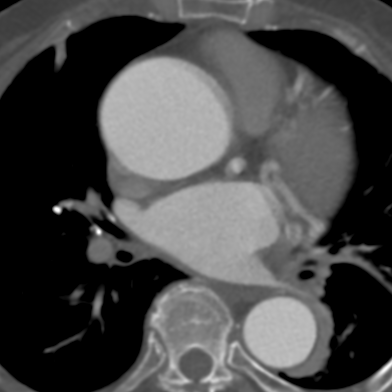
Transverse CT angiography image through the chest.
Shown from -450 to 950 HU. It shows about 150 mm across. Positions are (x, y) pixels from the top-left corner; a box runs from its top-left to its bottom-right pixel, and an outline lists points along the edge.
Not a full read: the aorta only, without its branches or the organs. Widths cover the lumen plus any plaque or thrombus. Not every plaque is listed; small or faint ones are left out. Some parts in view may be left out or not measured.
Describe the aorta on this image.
Proximal ascending aorta: outline (154, 58) (179, 60) (198, 69) (214, 85) (214, 94) (221, 101) (228, 122) (228, 143) (223, 153) (207, 166) (177, 178) (154, 178) (129, 169) (108, 145) (101, 122) (103, 104) (113, 83) (129, 67)
- finding: aneurysm
- size: measuring 49 by 46 mm
Descending thoracic aorta: outline (272, 298) (298, 300) (312, 314) (316, 335) (309, 353) (296, 364) (266, 364) (246, 344) (246, 318) (259, 304)
- finding: no aneurysm, dissection or stenosis
- size: 28 x 26 mm